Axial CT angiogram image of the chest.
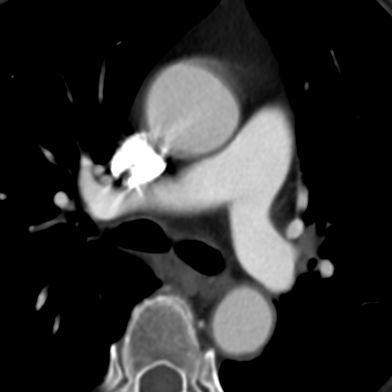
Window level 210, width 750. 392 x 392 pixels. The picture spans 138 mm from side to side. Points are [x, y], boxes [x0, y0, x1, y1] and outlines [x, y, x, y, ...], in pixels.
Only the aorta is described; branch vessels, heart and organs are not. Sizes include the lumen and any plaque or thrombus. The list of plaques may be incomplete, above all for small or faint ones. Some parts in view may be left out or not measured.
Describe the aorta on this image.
Ascending aorta: [144, 60, 238, 158]
- finding: not aneurysmal, dissected or narrowed
- size: 34 x 33 mm
Descending aorta: [213, 286, 274, 360]
- finding: not aneurysmal, dissected or narrowed
- size: 26 x 22 mm
- non-calcified wall material: [247, 356], on the posterior side, about 40 HU